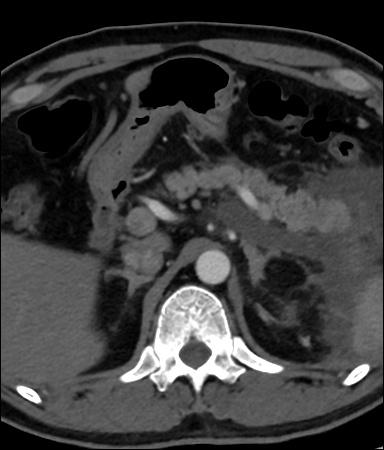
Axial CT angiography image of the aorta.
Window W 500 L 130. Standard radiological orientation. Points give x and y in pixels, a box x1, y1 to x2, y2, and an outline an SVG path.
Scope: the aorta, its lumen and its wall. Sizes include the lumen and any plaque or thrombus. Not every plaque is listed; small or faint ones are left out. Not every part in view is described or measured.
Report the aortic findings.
Aorta outline M206 252H218L228 262V271L219 281H206L198 273V260Z: single lumen, without aneurysm or stenosis.